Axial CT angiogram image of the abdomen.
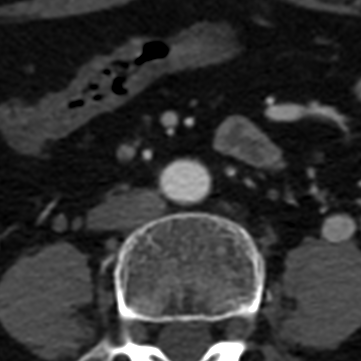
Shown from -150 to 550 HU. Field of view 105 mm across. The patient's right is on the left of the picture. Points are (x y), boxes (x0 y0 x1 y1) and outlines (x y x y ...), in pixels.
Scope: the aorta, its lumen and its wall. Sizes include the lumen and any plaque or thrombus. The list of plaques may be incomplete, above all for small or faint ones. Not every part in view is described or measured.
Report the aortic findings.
[{"segment": "abdominal aorta", "location": "(161 161 208 202)", "finding": "not aneurysmal, dissected or narrowed", "size": "measuring 14 by 12 mm"}]